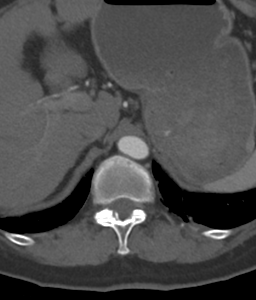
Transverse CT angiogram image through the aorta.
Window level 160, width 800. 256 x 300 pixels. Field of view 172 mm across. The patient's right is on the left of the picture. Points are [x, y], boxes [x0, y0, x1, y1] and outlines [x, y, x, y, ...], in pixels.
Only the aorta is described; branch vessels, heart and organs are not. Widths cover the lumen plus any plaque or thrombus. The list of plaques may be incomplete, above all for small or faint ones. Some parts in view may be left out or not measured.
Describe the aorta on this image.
[{"segment": "aorta", "location": "[120, 137, 146, 157]", "finding": "no aneurysm, dissection or stenosis", "size": "about 13 mm wide, cut at a slant"}]